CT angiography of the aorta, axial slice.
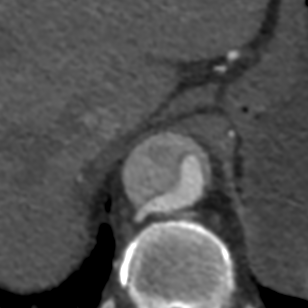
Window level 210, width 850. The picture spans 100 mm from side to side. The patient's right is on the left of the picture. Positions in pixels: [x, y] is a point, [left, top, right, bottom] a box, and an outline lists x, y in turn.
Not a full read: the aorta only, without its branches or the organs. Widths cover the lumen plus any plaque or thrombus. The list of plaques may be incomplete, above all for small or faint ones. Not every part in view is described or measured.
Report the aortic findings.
Aorta outline [154, 136, 188, 138, 203, 153, 205, 161, 201, 195, 188, 206, 172, 212, 145, 212, 128, 193, 126, 168, 134, 151]: dissected, with a true and a false lumen, measuring 27 by 25 mm. True lumen: [191, 180], along the left posterior wall, near 350 HU. False lumen: [133, 171], on the right side; [178, 143], on the anterior side.